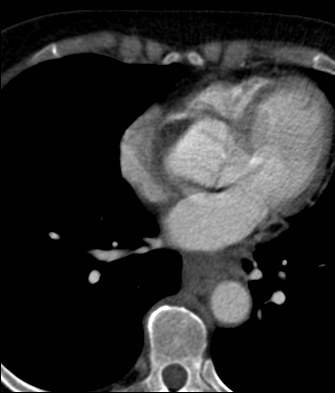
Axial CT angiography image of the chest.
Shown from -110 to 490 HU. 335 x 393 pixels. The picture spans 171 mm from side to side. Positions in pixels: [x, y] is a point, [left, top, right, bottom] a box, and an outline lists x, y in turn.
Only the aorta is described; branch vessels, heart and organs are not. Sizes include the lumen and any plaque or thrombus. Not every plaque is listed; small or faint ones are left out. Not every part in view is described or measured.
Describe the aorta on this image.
Descending aorta outline [225, 282, 235, 282, 247, 293, 248, 308, 240, 320, 224, 321, 214, 314, 212, 295, 216, 288]: not aneurysmal, dissected or narrowed, about 20 mm across. Lumen: near 270 HU.